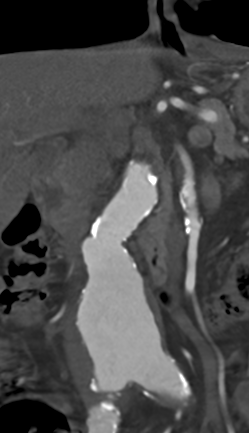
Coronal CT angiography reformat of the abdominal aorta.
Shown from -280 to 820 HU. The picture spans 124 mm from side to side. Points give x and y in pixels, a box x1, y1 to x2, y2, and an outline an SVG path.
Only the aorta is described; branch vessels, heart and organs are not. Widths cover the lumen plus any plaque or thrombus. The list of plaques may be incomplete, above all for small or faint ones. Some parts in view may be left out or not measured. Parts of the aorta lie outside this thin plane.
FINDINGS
Abdominal aorta x1=102 y1=162 x2=157 y2=217: not aneurysmal, dissected or narrowed, cut off-center by this plane. Wall calcification: (x=147, y=212); (x=152, y=179).
Abdominal aorta outline M121 213L147 214L121 244L135 260L143 288L152 291L160 317V344L188 385H90L94 368L75 323L78 288L89 279L82 242L97 216Z: aneurysmal dilatation, greatest width here about 40 mm. Non-calcified wall material: (x=151, y=304). Wall calcification: (x=93, y=385); (x=95, y=225); (x=124, y=250); (x=134, y=265); (x=145, y=214); (x=182, y=378).
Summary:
Aneurysm of the abdominal aorta. Calcified and non-calcified wall material.